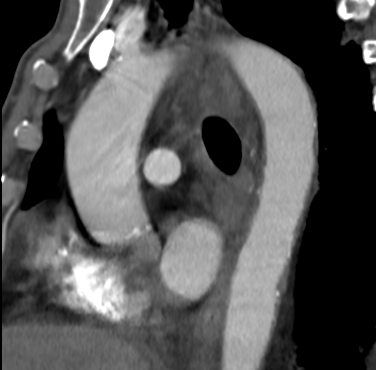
Oblique sagittal (candy-cane) CT angiography reformat of the thoracic aorta.
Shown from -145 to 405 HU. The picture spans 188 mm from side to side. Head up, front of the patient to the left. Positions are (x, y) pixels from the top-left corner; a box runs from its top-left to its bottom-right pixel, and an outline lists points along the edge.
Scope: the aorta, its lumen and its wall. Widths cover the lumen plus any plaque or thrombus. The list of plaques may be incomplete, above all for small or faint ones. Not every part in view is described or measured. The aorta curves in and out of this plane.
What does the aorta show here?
Ascending aorta outline (123, 46) (139, 46) (145, 51) (169, 51) (165, 54) (168, 57) (168, 72) (160, 82) (159, 89) (148, 107) (138, 136) (135, 156) (137, 192) (75, 193) (68, 169) (68, 142) (71, 130) (96, 86) (106, 77) (115, 58) (115, 52): no aneurysm, dissection or stenosis, up to about 34 mm wide on this picture.
Aorta from the descending thoracic part to the diaphragm outline (243, 42) (272, 51) (293, 69) (306, 92) (317, 142) (305, 189) (308, 202) (301, 208) (289, 249) (277, 300) (278, 325) (271, 329) (265, 366) (220, 369) (226, 301) (268, 158) (263, 115) (230, 52) (231, 46) (238, 49): no aneurysm, dissection or stenosis, up to about 26 mm wide on this picture. Non-calcified plaque or thrombus: (263, 357); (274, 322); (278, 286).